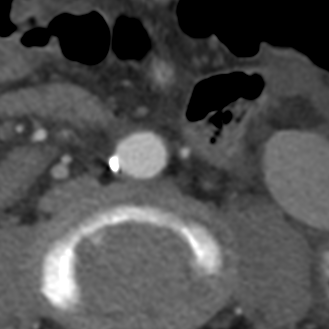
Axial CT angiography image of the abdomen.
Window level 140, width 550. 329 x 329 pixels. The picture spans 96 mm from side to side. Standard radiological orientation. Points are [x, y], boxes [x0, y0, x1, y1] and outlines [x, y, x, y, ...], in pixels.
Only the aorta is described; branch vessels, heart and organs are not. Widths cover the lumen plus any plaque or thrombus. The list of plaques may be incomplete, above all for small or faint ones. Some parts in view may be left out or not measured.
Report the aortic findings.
Abdominal aorta [110, 132, 164, 177]: single lumen, without aneurysm or stenosis, 16 x 13 mm. Contrast-filled lumen: near 240 HU. Calcified plaque: [113, 164], on the right side.